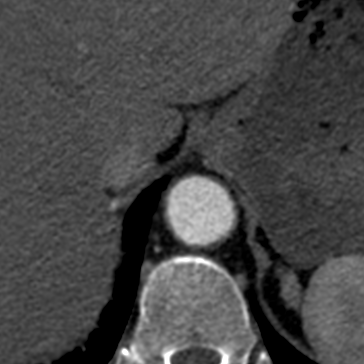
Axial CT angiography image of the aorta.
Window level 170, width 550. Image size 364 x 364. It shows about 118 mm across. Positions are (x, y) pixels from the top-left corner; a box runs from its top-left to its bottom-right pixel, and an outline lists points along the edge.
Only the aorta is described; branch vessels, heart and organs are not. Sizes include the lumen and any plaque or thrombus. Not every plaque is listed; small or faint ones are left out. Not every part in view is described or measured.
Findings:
Aorta (169, 178)-(232, 244): no aneurysm, dissection or stenosis, 22 x 21 mm.
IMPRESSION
No aneurysm, dissection or stenosis here.